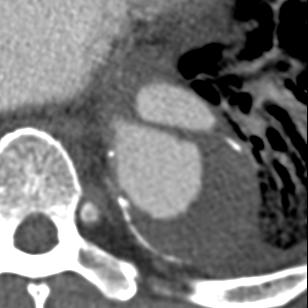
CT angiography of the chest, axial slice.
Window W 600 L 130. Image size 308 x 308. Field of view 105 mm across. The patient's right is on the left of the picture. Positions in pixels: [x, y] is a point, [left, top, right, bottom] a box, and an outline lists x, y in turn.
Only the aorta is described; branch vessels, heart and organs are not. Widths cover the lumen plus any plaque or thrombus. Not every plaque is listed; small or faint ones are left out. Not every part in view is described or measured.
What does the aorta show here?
[{"segment": "descending thoracic aorta", "location": "[101, 84, 256, 261]", "finding": "dissected, with a true and a false lumen", "size": "about 47 mm wide, cut at a slant", "true lumen": "outline [151, 84, 166, 84, 194, 96, 214, 118, 212, 125, 208, 129, 190, 129, 143, 117, 137, 109, 137, 94], on the anterior side, near 240 HU", "false lumen": "outline [119, 121, 167, 134, 197, 148, 199, 187, 183, 211, 155, 217, 138, 206, 121, 187, 115, 154, 119, 140, 115, 123], on the right side, near 240 HU", "non-calcified plaque or thrombus": "outline [112, 157, 117, 161, 119, 190, 113, 190, 109, 181, 109, 159], on the right side; outline [127, 98, 151, 122, 190, 130, 224, 122, 222, 138, 256, 187, 252, 223, 232, 249, 185, 261, 155, 249, 135, 225, 131, 204, 155, 218, 183, 212, 202, 168, 193, 143, 122, 119, 116, 146, 104, 147, 105, 120], along the left posterior wall", "wall calcification": "[111, 153], along the right wall; [236, 146], along the left anterior wall"}]